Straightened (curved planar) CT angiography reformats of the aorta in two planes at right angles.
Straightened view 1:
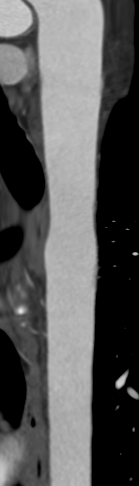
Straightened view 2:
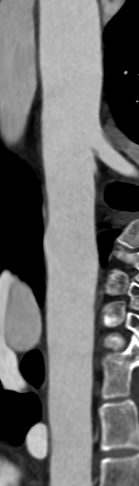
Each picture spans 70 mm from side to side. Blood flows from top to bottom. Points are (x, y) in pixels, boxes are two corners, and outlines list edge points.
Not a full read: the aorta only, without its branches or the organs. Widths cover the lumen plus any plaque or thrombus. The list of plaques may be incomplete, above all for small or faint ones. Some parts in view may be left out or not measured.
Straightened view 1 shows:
Aorta from the ascending part to the descending thoracic part outline (27, 0) (100, 0) (101, 3) (101, 85) (92, 220) (97, 268) (90, 366) (89, 485) (50, 485) (44, 266) (50, 197) (42, 134) (39, 17): single lumen, without aneurysm or stenosis, greatest width here about 32 mm.
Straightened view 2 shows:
Aorta from the ascending part to the descending thoracic part outline (40, 0) (96, 0) (102, 73) (98, 118) (106, 138) (119, 154) (107, 163) (98, 158) (93, 176) (98, 270) (91, 354) (92, 485) (50, 485) (48, 267) (43, 241) (48, 200) (43, 166): not aneurysmal, dissected or narrowed, greatest width here about 30 mm.
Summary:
No aneurysm, dissection or stenosis here.